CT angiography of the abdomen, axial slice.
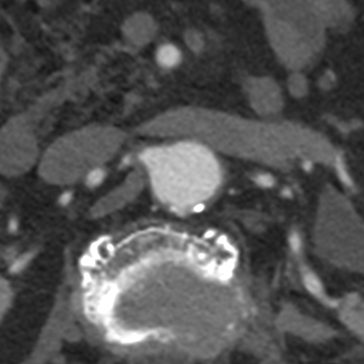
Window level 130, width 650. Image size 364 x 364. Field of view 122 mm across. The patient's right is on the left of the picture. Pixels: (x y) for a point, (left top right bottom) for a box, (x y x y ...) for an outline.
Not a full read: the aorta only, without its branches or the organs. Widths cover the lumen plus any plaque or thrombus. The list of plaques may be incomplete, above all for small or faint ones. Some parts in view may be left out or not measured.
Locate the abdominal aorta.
(151 145 223 210).
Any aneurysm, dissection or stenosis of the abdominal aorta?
Single lumen, without aneurysm or stenosis.
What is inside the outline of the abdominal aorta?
Patent lumen: near 290 HU. Calcified plaque: (199 207), on the posterior side.
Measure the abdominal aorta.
Diameter about 23 mm.